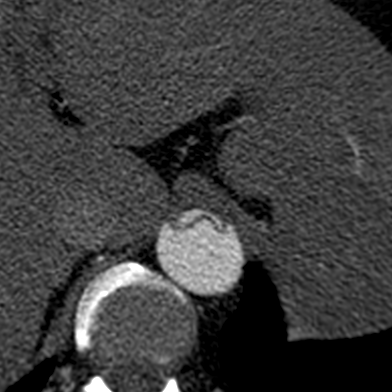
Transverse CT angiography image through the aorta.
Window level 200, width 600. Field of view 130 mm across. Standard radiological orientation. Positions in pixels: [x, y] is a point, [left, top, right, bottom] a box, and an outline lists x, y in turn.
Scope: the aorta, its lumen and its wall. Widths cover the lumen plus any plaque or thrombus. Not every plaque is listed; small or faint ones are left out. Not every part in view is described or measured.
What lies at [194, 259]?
False lumen of the aorta.
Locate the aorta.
[157, 210, 242, 294].
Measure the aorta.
Measuring 30 by 26 mm.
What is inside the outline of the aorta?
True lumen: [189, 217], on the anterior side, near 270 HU. False lumen: [194, 259], near 300 HU.
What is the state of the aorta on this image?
Dissection.